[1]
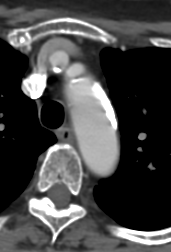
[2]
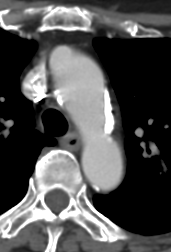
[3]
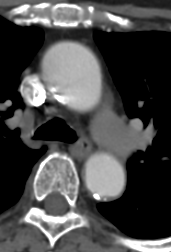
Axial CT angiogram series of the aorta from top to bottom.
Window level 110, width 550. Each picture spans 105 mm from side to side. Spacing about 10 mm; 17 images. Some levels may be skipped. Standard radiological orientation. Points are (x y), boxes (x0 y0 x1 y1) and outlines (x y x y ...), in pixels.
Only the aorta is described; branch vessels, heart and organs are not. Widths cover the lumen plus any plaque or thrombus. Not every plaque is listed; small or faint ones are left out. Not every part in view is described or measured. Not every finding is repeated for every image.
Image 3. Ascending aorta (43 42 101 110): not aneurysmal, dissected or narrowed, short axis about 34 mm (oblique cut). Descending aorta (82 153 125 201): single lumen, without aneurysm or stenosis, about 27 mm wide, cut at a slant. Wall calcification: (96 196), along the posterior wall.
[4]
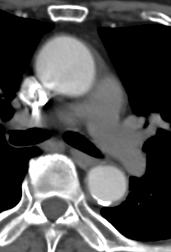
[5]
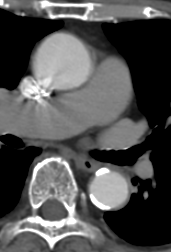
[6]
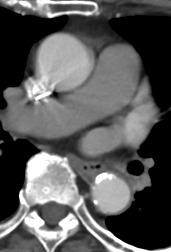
Image 4. Ascending aorta (36 36 94 95): borderline calibre; not dissected or narrowed, about 37 mm across. Descending aorta (85 162 127 206): single lumen, without aneurysm or stenosis, diameter about 27 mm. Lumen: (107 183). Wall calcification: (104 203), on the posterior side.
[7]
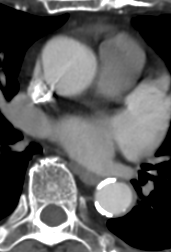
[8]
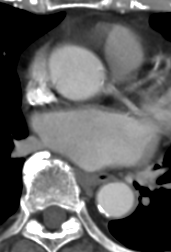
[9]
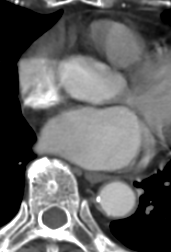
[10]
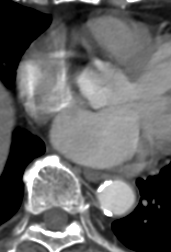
Image 9. Descending aorta (96 181 136 217): no aneurysm, dissection or stenosis, 25 x 23 mm. Wall calcification: (98 199), along the right wall.
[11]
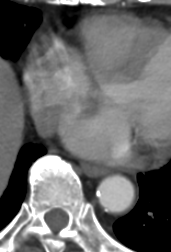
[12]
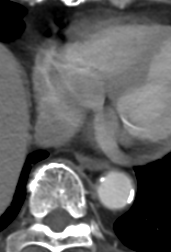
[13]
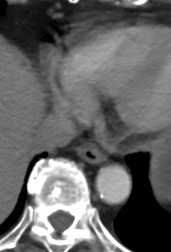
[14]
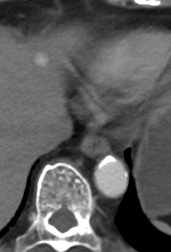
Image 14. Aorta (94 156 127 197): single lumen, without aneurysm or stenosis, about 21 mm wide, cut at a slant. Lumen: (111 177). Wall calcification: (108 159), along the anterior wall.
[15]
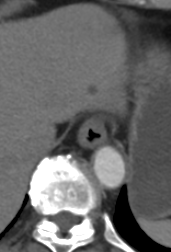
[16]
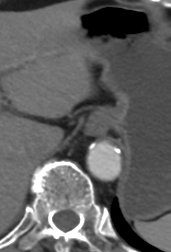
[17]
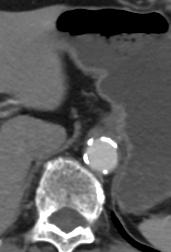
Image 16. Aorta (87 140 121 179): single lumen, without aneurysm or stenosis, 25 x 21 mm. Lumen: (105 162). Wall calcification: (117 150), along the left anterior wall.
IMPRESSION
Borderline calibre of the ascending aorta, seen from images 4 to 5. No dissection or stenosis on these images. Atherosclerosis, with aortic wall calcification.